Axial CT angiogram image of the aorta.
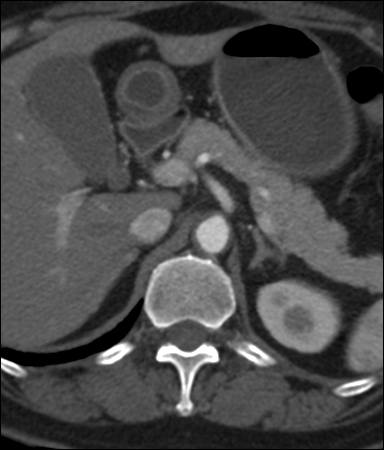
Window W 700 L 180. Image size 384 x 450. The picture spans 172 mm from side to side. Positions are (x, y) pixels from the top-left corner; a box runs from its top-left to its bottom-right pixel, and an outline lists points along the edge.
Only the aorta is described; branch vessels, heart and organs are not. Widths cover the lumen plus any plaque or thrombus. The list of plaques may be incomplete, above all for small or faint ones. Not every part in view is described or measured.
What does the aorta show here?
Aorta outline (213, 216) (219, 216) (228, 226) (227, 239) (219, 251) (206, 251) (197, 239) (197, 229): not aneurysmal, dissected or narrowed, 16 x 14 mm.